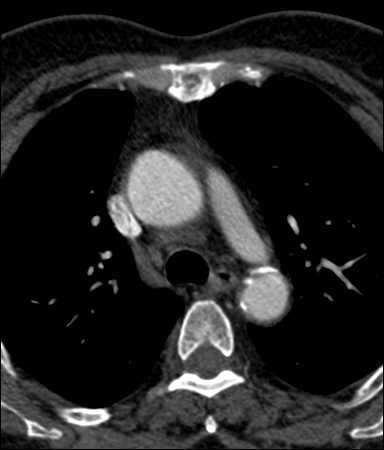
CT angiography of the chest, axial slice.
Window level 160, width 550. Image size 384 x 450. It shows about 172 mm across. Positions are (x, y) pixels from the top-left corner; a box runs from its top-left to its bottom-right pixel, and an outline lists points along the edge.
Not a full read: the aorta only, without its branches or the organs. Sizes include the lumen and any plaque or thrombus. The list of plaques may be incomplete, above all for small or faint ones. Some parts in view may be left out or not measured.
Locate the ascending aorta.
(126, 150)-(201, 225).
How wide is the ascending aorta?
Short axis about 31 mm (oblique cut).
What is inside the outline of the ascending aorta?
Contrast-filled lumen: about 270 HU.
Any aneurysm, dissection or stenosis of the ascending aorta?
Not aneurysmal, dissected or narrowed.
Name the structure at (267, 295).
Contrast-filled lumen of the descending aorta.
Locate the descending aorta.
(239, 266)-(285, 320).
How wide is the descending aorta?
About 21 mm wide, cut at a slant.
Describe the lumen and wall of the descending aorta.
Contrast-filled lumen: (267, 295), about 250 HU. Wall calcification: (243, 306), along the right posterior wall; (249, 281), along the right anterior wall; (262, 270), along the anterior wall.
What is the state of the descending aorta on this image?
Single lumen, without aneurysm or stenosis.